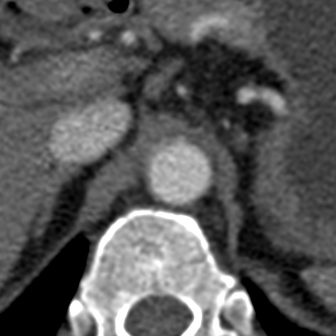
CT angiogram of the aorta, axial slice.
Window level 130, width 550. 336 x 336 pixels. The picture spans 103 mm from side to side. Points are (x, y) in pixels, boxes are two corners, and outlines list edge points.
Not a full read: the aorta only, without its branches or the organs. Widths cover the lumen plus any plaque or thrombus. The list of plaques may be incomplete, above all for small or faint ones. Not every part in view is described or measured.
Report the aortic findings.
Aorta: (149, 142)-(209, 204)
- finding: no aneurysm, dissection or stenosis
- size: 20 x 19 mm